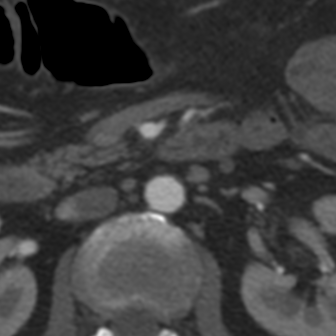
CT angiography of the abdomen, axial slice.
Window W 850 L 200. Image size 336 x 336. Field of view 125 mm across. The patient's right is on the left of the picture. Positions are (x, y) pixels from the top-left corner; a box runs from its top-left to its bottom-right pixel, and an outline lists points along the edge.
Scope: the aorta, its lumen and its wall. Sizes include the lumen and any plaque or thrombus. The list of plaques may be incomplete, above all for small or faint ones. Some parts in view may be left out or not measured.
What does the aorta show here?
Abdominal aorta: outline (155, 179) (172, 179) (180, 187) (180, 202) (172, 210) (161, 210) (152, 205) (148, 186)
- finding: not aneurysmal, dissected or narrowed
- size: diameter about 12 mm